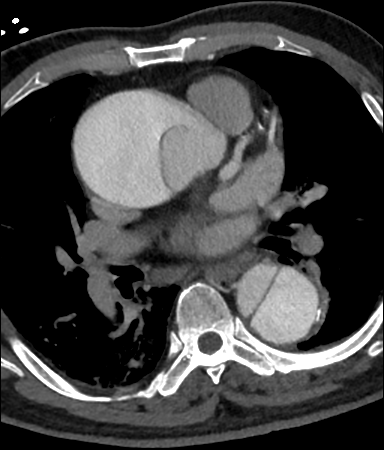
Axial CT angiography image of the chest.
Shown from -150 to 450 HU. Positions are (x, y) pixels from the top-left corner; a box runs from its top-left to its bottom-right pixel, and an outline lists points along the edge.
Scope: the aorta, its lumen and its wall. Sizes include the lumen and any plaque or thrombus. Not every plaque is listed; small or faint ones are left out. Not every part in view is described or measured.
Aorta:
Descending aorta outline (257, 264) (273, 264) (283, 269) (293, 267) (311, 278) (321, 289) (323, 293) (320, 300) (324, 306) (324, 316) (320, 326) (311, 335) (283, 345) (276, 345) (254, 331) (249, 320) (239, 311) (237, 291) (234, 285): dissection. True lumen: (252, 284), along the right anterior wall, about 230 HU. False lumen: outline (287, 267) (293, 267) (314, 285) (317, 293) (313, 295) (318, 299) (319, 305) (315, 310) (314, 321) (305, 336) (296, 341) (276, 345) (255, 332) (251, 326) (252, 318) (249, 315) (245, 317) (243, 314) (275, 277), near 290 HU. Non-calcified plaque or thrombus: (314, 329), on the left posterior side; (320, 293), on the left side. Calcified plaque: (318, 312), on the left side.
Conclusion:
Dissection of the descending aorta. Calcified plaque.